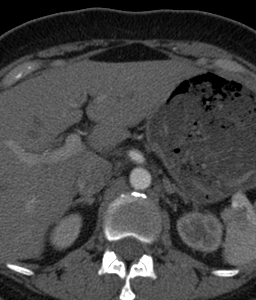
Transverse CT angiogram image through the abdomen.
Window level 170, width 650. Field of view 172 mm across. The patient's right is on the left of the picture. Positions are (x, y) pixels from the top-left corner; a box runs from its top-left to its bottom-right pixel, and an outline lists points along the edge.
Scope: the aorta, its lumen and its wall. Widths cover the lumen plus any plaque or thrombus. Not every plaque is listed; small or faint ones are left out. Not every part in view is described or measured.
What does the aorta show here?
Abdominal aorta outline (135, 168) (145, 169) (150, 175) (150, 183) (144, 189) (137, 189) (131, 185) (130, 175): single lumen, without aneurysm or stenosis, 15 x 14 mm. Lumen: near 250 HU.